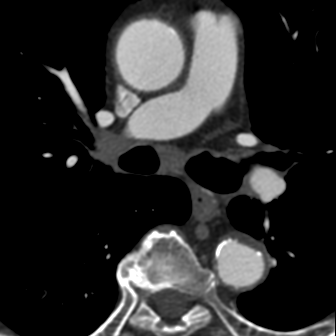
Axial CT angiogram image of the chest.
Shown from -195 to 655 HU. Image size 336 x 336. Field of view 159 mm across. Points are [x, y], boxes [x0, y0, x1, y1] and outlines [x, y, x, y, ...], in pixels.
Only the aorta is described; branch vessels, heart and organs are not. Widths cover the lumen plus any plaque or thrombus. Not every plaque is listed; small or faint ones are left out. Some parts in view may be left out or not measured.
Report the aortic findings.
Ascending aorta [117, 18, 182, 89]: no aneurysm, dissection or stenosis, diameter about 33 mm.
Descending thoracic aorta [214, 233, 267, 285]: no aneurysm, dissection or stenosis, about 25 mm across. Patent lumen: outline [234, 242, 257, 252, 263, 264, 260, 276, 245, 285, 234, 285, 220, 275, 218, 256, 224, 246], about 410 HU. Non-calcified wall material: outline [233, 233, 248, 236, 259, 248, 254, 251, 248, 246, 239, 244, 231, 238], along the anterior wall, near 30 HU. Calcified plaque: [218, 250], along the right anterior wall; [258, 254], along the left wall.